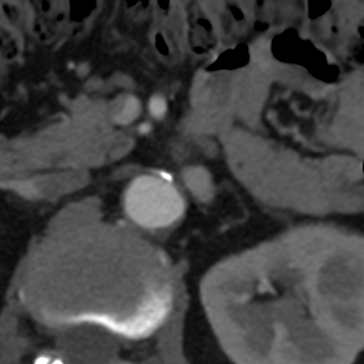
Transverse CT angiography image through the abdomen.
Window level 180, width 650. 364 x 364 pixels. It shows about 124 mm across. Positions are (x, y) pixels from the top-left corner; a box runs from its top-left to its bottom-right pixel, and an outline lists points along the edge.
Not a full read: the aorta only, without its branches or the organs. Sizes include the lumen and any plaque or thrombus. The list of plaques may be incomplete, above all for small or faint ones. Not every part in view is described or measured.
Findings:
Abdominal aorta outline (147, 168) (168, 172) (179, 185) (181, 214) (166, 225) (141, 225) (126, 210) (126, 185) (137, 172): no aneurysm, dissection or stenosis, about 20 mm across. Contrast-filled lumen: (152, 203). Wall calcification: (166, 176), along the left anterior wall.
IMPRESSION
No aneurysm, dissection or stenosis here. Atherosclerosis, with aortic wall calcification.